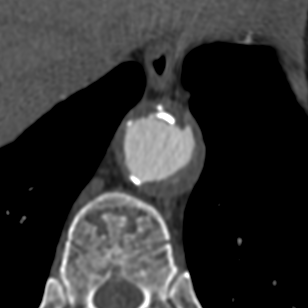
CT angiography of the chest, axial slice.
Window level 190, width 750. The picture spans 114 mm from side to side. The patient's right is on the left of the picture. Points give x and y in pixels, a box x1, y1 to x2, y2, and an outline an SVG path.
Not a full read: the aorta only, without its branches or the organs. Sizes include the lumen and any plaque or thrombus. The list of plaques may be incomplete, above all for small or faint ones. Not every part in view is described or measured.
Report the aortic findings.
[{"segment": "descending thoracic aorta", "location": "x1=117 y1=101 x2=203 y2=191", "finding": "mild dilatation", "size": "about 33 mm across", "contrast-filled lumen": "outline M141 119L161 120L182 131L189 127L192 133L194 146L188 161L163 179L147 181L130 172L126 164V130L132 122Z, about 320 HU", "non-calcified plaque or thrombus": "outline M119 130L125 131L123 153L126 171L121 166L117 150Z, on the right side; outline M148 101L157 102L155 111L146 118L134 120L133 108Z, on the right anterior side; outline M161 101L179 106L192 119L203 139V160L199 170L181 188L172 191L145 190L143 185L153 180H163L183 167L191 157L195 141L191 128L188 125L184 129L178 128L173 110H166Z, along the left wall", "wall calcification": "(x=136, y=181), on the right posterior side; (x=168, y=118), along the anterior wall"}]